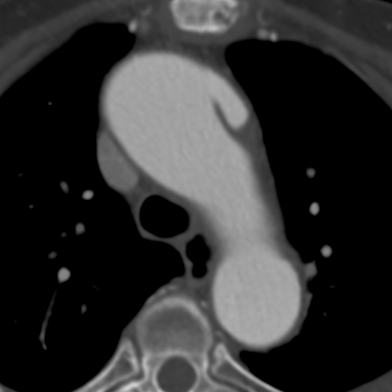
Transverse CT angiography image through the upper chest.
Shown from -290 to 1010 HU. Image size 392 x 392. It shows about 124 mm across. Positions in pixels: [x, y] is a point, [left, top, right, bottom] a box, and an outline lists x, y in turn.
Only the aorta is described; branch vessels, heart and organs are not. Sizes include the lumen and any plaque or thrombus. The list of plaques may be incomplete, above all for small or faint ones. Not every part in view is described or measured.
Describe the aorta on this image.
Aortic arch outline [134, 55, 176, 55, 192, 61, 228, 82, 252, 108, 258, 129, 254, 170, 284, 218, 284, 257, 299, 286, 297, 316, 288, 331, 269, 344, 239, 340, 217, 316, 213, 288, 225, 243, 211, 214, 154, 179, 113, 132, 107, 89]: partly aneurysmal, cut lengthwise, about 38 mm wide. Lumen: about 530 HU. Non-calcified plaque or thrombus: outline [216, 107, 220, 107, 233, 127, 239, 127, 247, 119, 247, 112, 252, 111, 258, 129, 254, 162, 249, 161, 245, 151, 225, 131, 215, 115]; outline [256, 177, 263, 180, 284, 218, 286, 246, 282, 253, 268, 238, 264, 208, 255, 191].